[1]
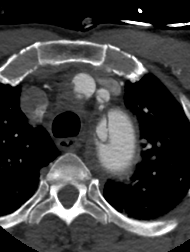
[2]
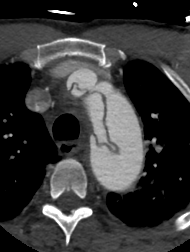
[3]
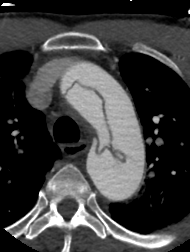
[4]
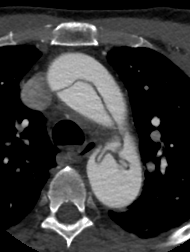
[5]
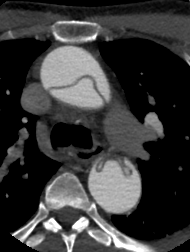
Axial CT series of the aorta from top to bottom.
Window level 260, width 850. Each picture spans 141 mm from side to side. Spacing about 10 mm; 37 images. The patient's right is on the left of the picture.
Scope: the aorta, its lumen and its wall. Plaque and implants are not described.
Images 1-5 pass through the ascending aorta, aortic arch and descending thoracic aorta.
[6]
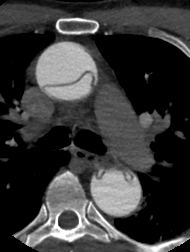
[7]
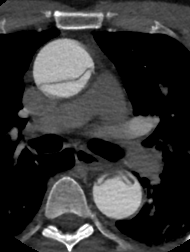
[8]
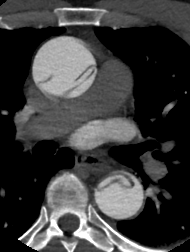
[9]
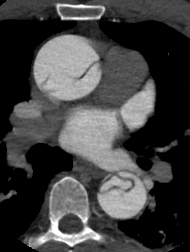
Images 6-9 pass through the ascending aorta and descending thoracic aorta.
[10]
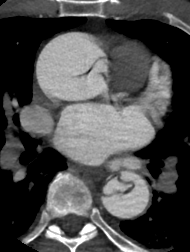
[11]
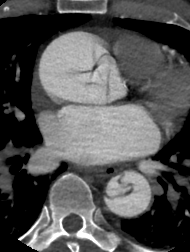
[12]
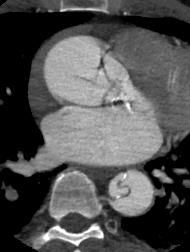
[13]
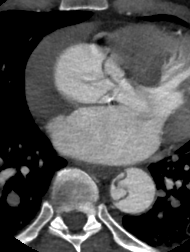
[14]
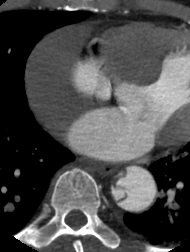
Images 10 to 14: ascending aorta and descending thoracic aorta.
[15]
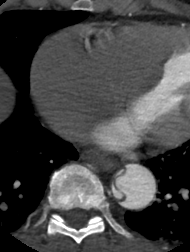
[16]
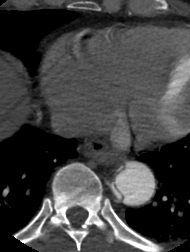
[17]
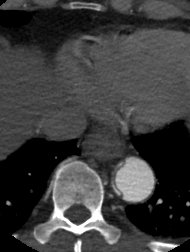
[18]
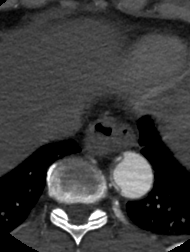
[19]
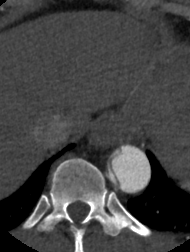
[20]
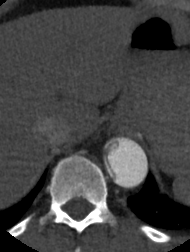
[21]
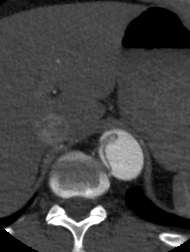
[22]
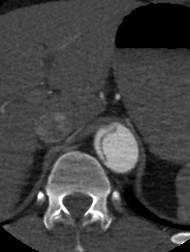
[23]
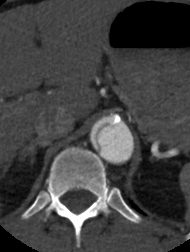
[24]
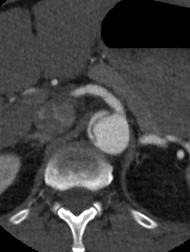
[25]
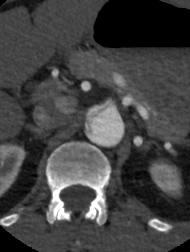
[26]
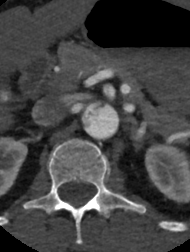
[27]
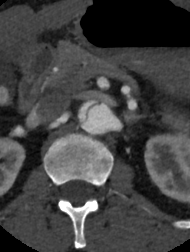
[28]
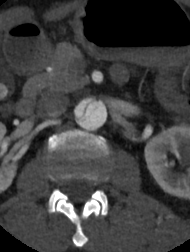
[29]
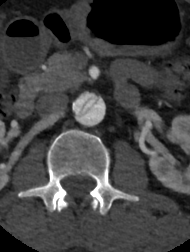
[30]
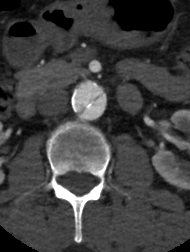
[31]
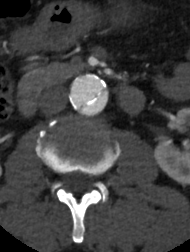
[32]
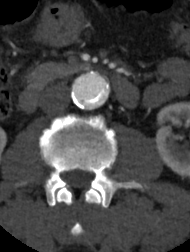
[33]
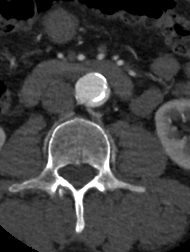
Images 29-33 pass through the abdominal aorta.
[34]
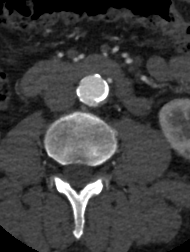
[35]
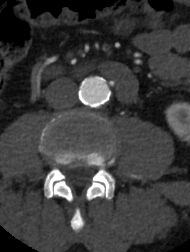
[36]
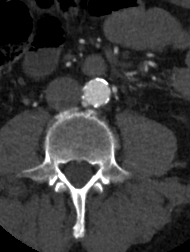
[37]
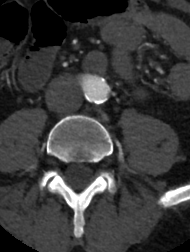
Images 34 to 37: abdominal aorta and aortic bifurcation.
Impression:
This is an arterial-phase CT angiogram. Diagnosis for the scan as a whole: untreated aortic dissection.